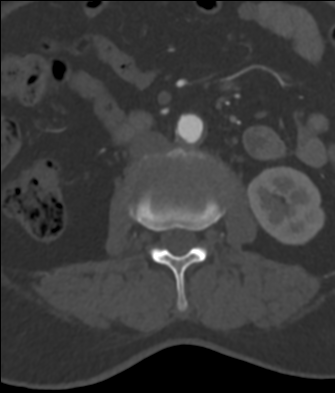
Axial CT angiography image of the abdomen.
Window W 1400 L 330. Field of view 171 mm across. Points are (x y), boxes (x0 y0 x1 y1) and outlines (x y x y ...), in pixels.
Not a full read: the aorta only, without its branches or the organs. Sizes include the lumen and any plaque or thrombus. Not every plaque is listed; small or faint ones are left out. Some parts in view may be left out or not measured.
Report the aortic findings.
Abdominal aorta (176 114 202 142): not aneurysmal, dissected or narrowed, about 14 mm across.